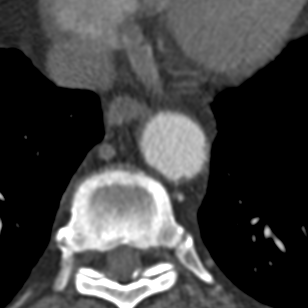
Axial CT angiogram image of the chest.
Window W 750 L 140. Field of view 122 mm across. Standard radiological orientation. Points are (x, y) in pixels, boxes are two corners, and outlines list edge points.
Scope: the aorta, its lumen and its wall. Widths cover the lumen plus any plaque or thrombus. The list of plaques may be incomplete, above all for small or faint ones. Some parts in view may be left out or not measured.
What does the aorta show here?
Descending thoracic aorta: outline (159, 114) (183, 115) (202, 132) (204, 160) (192, 175) (168, 177) (146, 160) (142, 136) (149, 122)
- finding: no aneurysm, dissection or stenosis
- size: 27 x 24 mm
- lumen: about 300 HU